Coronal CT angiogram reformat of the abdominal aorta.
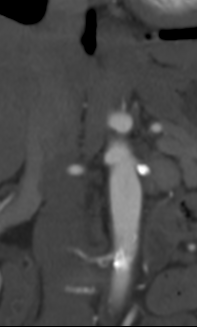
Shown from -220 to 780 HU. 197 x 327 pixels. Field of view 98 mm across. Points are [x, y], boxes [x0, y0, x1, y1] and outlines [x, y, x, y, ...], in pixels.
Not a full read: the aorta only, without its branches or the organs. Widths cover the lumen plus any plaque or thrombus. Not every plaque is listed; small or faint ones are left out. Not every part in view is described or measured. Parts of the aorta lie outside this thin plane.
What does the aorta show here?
[{"segment": "abdominal aorta", "location": "[108, 145, 145, 289]", "finding": "no aneurysm, dissection or stenosis", "size": "only partly in this plane", "lumen": "[125, 200]", "calcified plaque": "[117, 263]; [142, 170]"}]